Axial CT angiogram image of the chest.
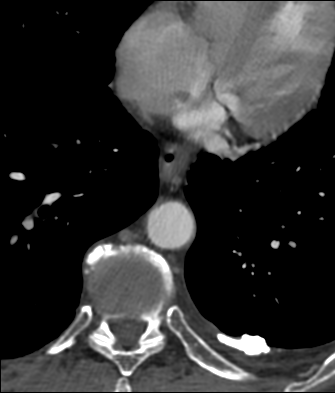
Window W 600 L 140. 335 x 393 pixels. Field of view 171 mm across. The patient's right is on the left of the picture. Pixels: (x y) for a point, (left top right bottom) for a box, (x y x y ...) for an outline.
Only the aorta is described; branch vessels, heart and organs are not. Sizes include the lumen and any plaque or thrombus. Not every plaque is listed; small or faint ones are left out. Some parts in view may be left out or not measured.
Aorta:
Descending aorta (148 203 192 247): no aneurysm, dissection or stenosis, measuring 24 by 23 mm. Lumen: near 260 HU.
Impression:
No aneurysm, dissection or stenosis here.